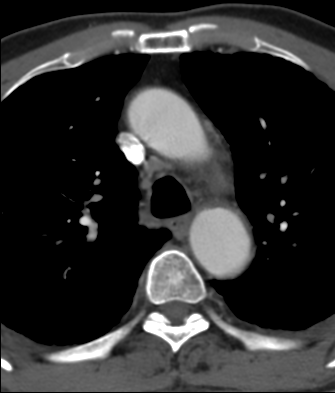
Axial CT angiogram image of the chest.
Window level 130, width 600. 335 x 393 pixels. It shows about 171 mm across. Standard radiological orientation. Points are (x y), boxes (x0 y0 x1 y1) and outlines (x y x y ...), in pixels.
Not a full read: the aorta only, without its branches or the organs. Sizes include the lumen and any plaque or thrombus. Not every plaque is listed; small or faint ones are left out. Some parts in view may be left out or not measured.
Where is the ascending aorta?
(130 89 205 158).
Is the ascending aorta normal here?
No aneurysm, dissection or stenosis.
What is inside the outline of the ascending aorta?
Patent lumen: about 250 HU.
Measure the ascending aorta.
Short axis about 28 mm (oblique cut).
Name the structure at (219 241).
Patent lumen of the descending thoracic aorta.
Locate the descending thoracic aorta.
(190 208 248 274).
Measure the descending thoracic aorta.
About 29 mm wide, cut at a slant.
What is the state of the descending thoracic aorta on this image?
Single lumen, without aneurysm or stenosis.
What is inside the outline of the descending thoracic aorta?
Patent lumen: near 240 HU.